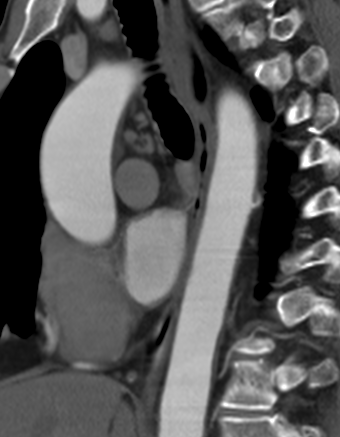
CT angiography, oblique sagittal view along the aortic arch.
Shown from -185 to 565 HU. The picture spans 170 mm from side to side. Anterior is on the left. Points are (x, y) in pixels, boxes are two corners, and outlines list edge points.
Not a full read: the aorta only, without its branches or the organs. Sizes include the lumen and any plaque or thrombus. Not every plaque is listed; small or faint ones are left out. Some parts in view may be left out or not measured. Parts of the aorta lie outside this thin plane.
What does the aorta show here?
Ascending aorta: outline (105, 63) (113, 66) (129, 64) (135, 71) (135, 84) (120, 112) (110, 149) (109, 173) (115, 209) (113, 230) (101, 242) (88, 243) (79, 240) (66, 230) (51, 211) (42, 185) (41, 151) (46, 129) (62, 101) (82, 79) (95, 69) (95, 66)
- finding: no aneurysm, dissection or stenosis
- size: greatest width here about 34 mm
Descending thoracic aorta: outline (229, 91) (238, 94) (247, 105) (255, 127) (253, 205) (246, 216) (215, 339) (202, 435) (160, 436) (173, 395) (176, 327) (216, 162) (220, 99)
- finding: not aneurysmal, dissected or narrowed
- size: up to about 22 mm wide on this picture